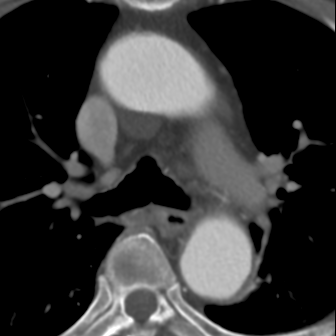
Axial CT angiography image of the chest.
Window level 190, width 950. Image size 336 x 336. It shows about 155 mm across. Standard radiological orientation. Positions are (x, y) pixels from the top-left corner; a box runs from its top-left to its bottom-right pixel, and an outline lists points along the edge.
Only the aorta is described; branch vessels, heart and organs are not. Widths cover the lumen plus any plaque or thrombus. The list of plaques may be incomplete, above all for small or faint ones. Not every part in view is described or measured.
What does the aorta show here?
Ascending aorta (100, 33)-(213, 115): borderline in width, below aneurysm size; no dissection or stenosis, short axis about 36 mm (oblique cut).
Descending aorta (180, 216)-(251, 298): wider than usual, about 32 mm wide, cut at a slant.